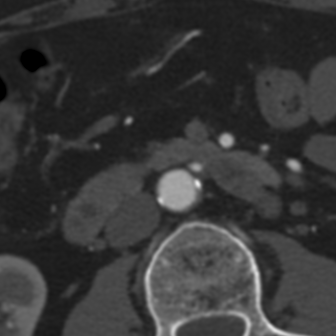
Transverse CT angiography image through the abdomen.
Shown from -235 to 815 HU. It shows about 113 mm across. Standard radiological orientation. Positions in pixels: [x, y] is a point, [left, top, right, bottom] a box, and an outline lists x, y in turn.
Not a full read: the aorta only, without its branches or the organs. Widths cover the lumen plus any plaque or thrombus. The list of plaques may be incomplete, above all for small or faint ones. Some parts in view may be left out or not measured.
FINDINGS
Abdominal aorta outline [172, 170, 183, 170, 201, 182, 201, 197, 193, 207, 171, 209, 158, 200, 158, 184]: no aneurysm, dissection or stenosis, diameter about 14 mm. Wall calcification: [161, 200], along the right posterior wall; [197, 183], on the left side.
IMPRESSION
No aneurysm, dissection or stenosis here. Atherosclerosis, with aortic wall calcification.